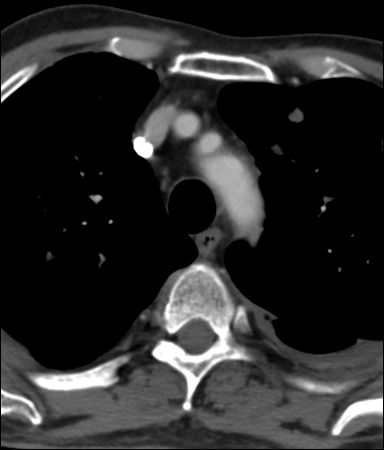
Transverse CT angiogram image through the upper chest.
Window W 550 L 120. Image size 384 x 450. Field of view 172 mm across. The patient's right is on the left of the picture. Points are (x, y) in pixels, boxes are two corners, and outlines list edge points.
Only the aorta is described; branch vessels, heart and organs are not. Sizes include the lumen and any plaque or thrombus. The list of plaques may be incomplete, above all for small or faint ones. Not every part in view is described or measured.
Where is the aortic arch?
Outline (206, 147) (213, 147) (223, 155) (236, 158) (252, 178) (260, 200) (261, 217) (248, 230) (242, 230) (230, 217) (221, 196) (204, 174) (201, 168) (201, 152).
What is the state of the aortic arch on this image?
No aneurysm, dissection or stenosis.
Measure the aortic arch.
Only partly in this plane.
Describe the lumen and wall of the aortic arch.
Patent lumen: near 210 HU.